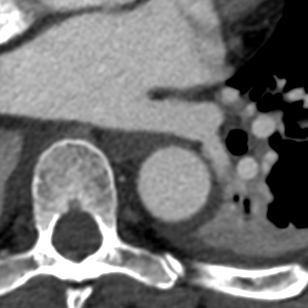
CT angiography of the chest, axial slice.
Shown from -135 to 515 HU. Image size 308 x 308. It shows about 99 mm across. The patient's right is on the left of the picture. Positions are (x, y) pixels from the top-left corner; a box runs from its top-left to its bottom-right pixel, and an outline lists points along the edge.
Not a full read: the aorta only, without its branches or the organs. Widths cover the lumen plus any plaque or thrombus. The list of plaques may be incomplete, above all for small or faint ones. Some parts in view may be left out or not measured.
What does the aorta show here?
Descending thoracic aorta (142, 149)-(210, 217): normal, measuring 23 by 22 mm. Contrast-filled lumen: near 290 HU.